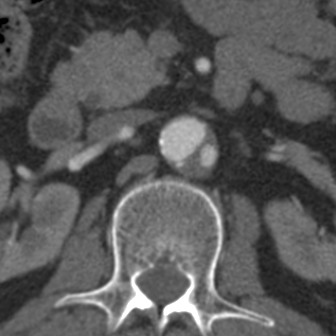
CT angiography of the abdomen, axial slice.
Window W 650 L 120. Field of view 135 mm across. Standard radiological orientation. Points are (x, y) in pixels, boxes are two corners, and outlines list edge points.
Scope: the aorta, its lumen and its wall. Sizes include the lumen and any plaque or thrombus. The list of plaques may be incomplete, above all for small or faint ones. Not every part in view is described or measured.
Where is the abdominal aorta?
Outline (181, 118) (193, 118) (200, 123) (215, 148) (213, 164) (203, 174) (183, 174) (161, 152) (161, 131).
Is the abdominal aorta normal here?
Dissection.
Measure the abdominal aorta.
25 x 20 mm.
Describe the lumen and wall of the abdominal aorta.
True lumen: outline (181, 118) (193, 118) (203, 126) (205, 133) (186, 157) (173, 160) (167, 157) (164, 145) (166, 130) (167, 126), along the right anterior wall, near 250 HU. False lumen: outline (207, 144) (215, 153) (212, 163) (203, 165) (201, 153), on the left posterior side, near 220 HU. Non-calcified wall material: outline (205, 135) (211, 142) (202, 148) (200, 163) (209, 168) (203, 174) (183, 174) (177, 167) (186, 162) (185, 158), along the left posterior wall.